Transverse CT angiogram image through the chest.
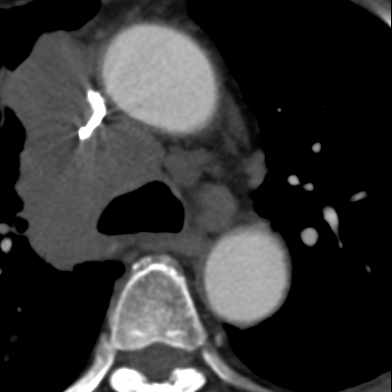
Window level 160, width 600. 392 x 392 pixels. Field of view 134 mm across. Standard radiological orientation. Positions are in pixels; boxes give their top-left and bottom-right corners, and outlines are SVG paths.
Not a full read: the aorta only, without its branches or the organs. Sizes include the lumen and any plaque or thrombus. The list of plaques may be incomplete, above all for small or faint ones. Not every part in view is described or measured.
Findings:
Ascending aorta outline M140 24L164 26L180 32L206 56L213 73L215 103L211 115L199 127L173 132L149 125L131 117L105 91L103 58L111 42L121 32Z: no aneurysm, dissection or stenosis, short axis about 33 mm (oblique cut).
Descending thoracic aorta outline M248 229L266 233L278 245L282 251L286 284L278 304L270 312L250 322H240L228 320L205 302L197 283V270L203 254L214 241Z: mildly dilated, measuring 32 by 30 mm. Lumen: near 260 HU.
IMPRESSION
Mild dilatation of the descending thoracic aorta.